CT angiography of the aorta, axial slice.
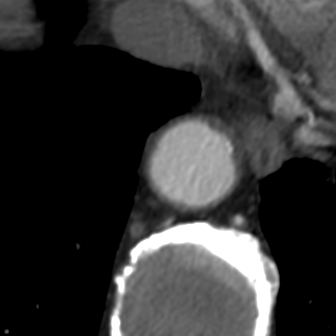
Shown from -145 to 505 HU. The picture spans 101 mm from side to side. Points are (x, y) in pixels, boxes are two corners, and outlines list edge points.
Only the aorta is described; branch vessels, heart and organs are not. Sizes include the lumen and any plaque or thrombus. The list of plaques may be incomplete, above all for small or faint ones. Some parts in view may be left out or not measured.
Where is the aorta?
(152, 122)-(238, 204).
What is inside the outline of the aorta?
Contrast-filled lumen: near 270 HU. Non-calcified plaque or thrombus: (234, 159), on the left side.
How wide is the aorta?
Diameter about 25 mm.
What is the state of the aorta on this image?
Not aneurysmal, dissected or narrowed.